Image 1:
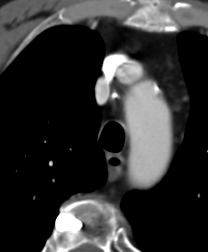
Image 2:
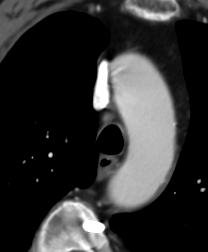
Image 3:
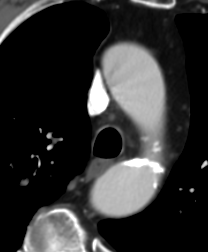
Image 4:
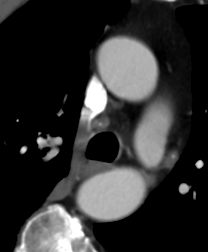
Consecutive axial CT angiogram images running from head to feet.
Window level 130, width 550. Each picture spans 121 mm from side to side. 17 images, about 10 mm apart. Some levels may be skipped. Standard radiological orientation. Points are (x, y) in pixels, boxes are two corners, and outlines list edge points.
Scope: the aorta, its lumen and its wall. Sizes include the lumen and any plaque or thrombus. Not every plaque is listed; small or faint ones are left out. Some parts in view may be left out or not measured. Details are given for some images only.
Image 3. Aortic arch outline (119, 43) (133, 43) (144, 48) (159, 68) (164, 84) (164, 116) (160, 139) (163, 171) (159, 176) (158, 187) (141, 208) (124, 216) (107, 216) (92, 205) (91, 191) (95, 180) (111, 165) (142, 158) (145, 148) (142, 130) (113, 98) (109, 78) (102, 69) (103, 55): no aneurysm, dissection or stenosis, seen along its length, about 30 mm in width. Wall calcification: (137, 162); (154, 184).
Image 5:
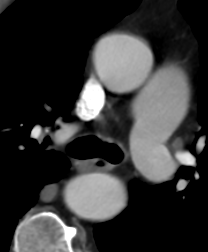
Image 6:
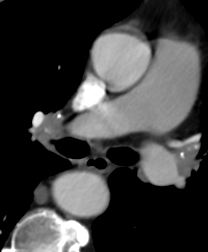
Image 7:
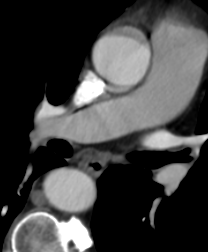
Image 5. Ascending aorta (93, 34)-(151, 91): no aneurysm, dissection or stenosis, diameter about 34 mm. Descending thoracic aorta (64, 172)-(126, 219): no aneurysm, dissection or stenosis, short axis about 28 mm (oblique cut).
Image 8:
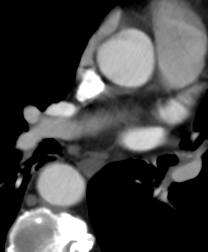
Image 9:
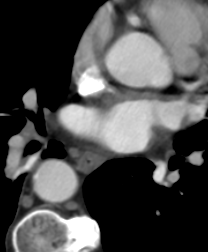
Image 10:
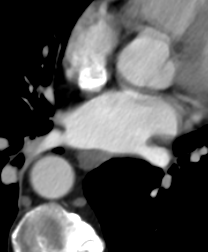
Image 9. Proximal ascending aorta (105, 33)-(172, 87): single lumen, without dissection or stenosis; this cut does not show the true width, short axis about 31 mm (oblique cut). Descending thoracic aorta (33, 159)-(77, 202): no aneurysm, dissection or stenosis, 26 x 25 mm.
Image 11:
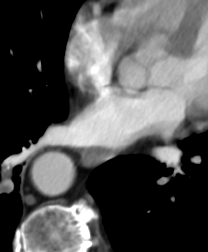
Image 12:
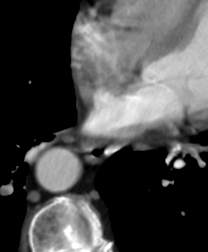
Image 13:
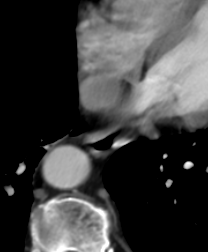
Image 11. Descending thoracic aorta (32, 152)-(74, 195): not aneurysmal, dissected or narrowed, diameter about 25 mm.
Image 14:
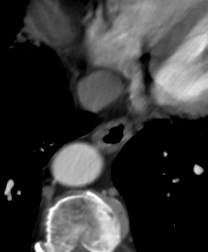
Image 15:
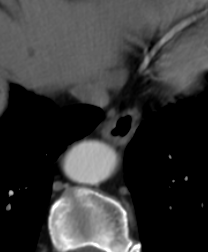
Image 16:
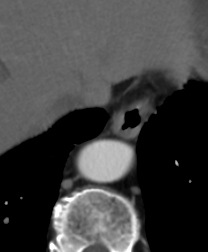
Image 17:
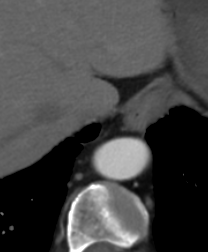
Image 14. Descending thoracic aorta (53, 143)-(101, 184): not aneurysmal, dissected or narrowed, about 24 mm wide, cut at a slant.
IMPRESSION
No dissection or stenosis on these images. Atherosclerosis, with calcified plaque.